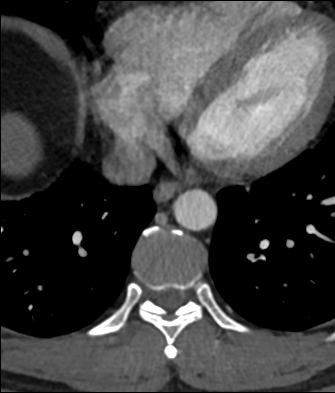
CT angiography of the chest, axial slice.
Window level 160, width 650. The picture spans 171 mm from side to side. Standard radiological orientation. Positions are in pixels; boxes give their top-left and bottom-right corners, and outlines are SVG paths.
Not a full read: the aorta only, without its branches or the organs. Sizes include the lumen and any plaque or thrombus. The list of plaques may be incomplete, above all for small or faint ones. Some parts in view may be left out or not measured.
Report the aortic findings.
Descending thoracic aorta outline M194 190L205 193L215 208L214 219L201 228L184 226L176 215L177 200L182 195Z: no aneurysm, dissection or stenosis, 21 x 20 mm. Contrast-filled lumen: near 260 HU.